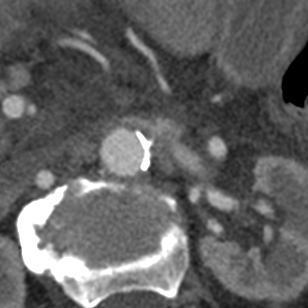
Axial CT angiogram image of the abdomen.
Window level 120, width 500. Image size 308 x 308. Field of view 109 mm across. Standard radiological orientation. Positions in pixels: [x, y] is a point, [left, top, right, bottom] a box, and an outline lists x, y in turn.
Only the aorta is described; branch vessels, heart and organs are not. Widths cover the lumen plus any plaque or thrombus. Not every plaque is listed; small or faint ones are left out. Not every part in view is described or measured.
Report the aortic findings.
Abdominal aorta [102, 130, 150, 174]: no aneurysm, dissection or stenosis, diameter about 17 mm. Patent lumen: outline [116, 130, 133, 132, 143, 148, 143, 159, 133, 174, 117, 174, 102, 157, 102, 144], near 200 HU. Wall calcification: [145, 164], on the left side.